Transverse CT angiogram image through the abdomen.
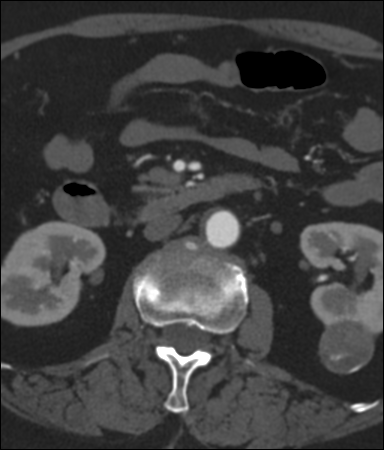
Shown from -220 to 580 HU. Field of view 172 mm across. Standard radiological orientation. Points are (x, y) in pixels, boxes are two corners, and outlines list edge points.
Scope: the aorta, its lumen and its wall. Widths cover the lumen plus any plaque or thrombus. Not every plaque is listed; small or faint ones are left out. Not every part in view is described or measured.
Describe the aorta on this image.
Abdominal aorta: outline (208, 209) (224, 209) (237, 220) (239, 233) (230, 245) (213, 246) (200, 233) (200, 217)
- finding: no aneurysm, dissection or stenosis
- size: measuring 19 by 17 mm
- contrast-filled lumen: near 390 HU
- non-calcified wall material: outline (208, 209) (213, 209) (213, 212) (204, 224) (204, 234) (201, 234) (200, 217), along the right anterior wall, near 40 HU